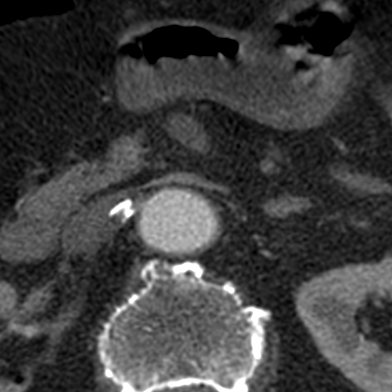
Axial CT angiogram image of the aorta.
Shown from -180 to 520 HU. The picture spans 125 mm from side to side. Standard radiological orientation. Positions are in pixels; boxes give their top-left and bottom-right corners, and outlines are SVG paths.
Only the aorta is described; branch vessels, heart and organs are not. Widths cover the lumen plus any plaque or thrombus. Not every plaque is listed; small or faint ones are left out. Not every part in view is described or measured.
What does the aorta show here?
Aorta x1=121 y1=188 x2=217 y2=253: no dissection or stenosis seen; the true width is hard to judge on this cut, short axis about 21 mm (oblique cut). Contrast-filled lumen: outline M165 190L186 191L207 202L215 218V231L209 240L191 251L180 252L164 251L142 237L136 204Z. Wall calcification: (x=121, y=205), along the right wall.